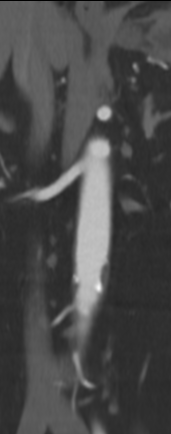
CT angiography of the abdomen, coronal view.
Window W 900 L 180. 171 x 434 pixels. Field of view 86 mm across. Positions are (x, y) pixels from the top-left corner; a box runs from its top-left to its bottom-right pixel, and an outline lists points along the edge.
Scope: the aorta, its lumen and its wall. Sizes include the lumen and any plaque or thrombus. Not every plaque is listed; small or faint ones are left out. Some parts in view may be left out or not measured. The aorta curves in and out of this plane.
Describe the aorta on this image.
Abdominal aorta outline (90, 140) (109, 140) (107, 167) (112, 234) (108, 251) (111, 256) (97, 314) (87, 322) (85, 329) (80, 329) (79, 322) (72, 319) (76, 309) (70, 294) (74, 264) (71, 251) (75, 244) (85, 176) (79, 171) (77, 162) (85, 156): single lumen, without aneurysm or stenosis, greatest width here about 18 mm. Non-calcified plaque or thrombus: (73, 293); outline (97, 300) (100, 301) (97, 314) (92, 321) (89, 321) (90, 313); (104, 276). Wall calcification: (98, 287).